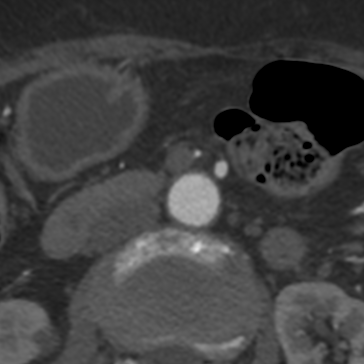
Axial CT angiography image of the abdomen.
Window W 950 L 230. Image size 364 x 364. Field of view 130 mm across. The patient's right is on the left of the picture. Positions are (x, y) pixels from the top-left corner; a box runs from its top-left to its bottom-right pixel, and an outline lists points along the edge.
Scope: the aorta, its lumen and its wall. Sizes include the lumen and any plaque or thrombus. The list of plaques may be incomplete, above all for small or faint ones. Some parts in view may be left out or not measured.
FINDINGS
Abdominal aorta outline (186, 174) (200, 174) (215, 187) (216, 209) (207, 222) (184, 222) (170, 210) (170, 190): single lumen, without aneurysm or stenosis, about 18 mm across. Lumen: about 370 HU.
Conclusion:
No aneurysm, dissection or stenosis here.